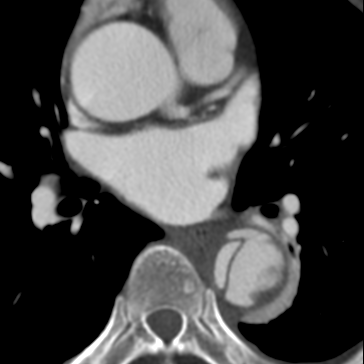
Axial CT angiography image of the chest.
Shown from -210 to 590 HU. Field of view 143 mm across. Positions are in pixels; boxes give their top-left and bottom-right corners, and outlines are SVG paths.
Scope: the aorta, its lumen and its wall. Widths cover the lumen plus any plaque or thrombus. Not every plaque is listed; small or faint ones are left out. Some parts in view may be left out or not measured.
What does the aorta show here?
Proximal ascending aorta x1=71 y1=24 x2=172 y2=123: mild dilatation, measuring 40 by 39 mm. Lumen: about 370 HU.
Descending thoracic aorta x1=201 y1=231 x2=283 y2=305: dissected, with a true and a false lumen, 34 x 28 mm. True lumen: outline M226 244L227 271L223 287H220L214 278V269L218 253Z, on the right side, about 370 HU. False lumen: (x=233, y=246), on the right anterior side; outline M232 231L266 233L268 242L281 254L280 267L277 270L269 269L271 274H276V280L270 287L252 292L249 295L252 304L249 305L235 304L226 297L231 264L247 240L242 236L229 237Z. Non-calcified plaque or thrombus: outline M213 236H225V244L215 249L218 252L213 257L214 261H204L201 258L203 247L214 240Z, on the right anterior side; outline M276 281L283 283V290L278 295L264 302L253 300V293L270 288Z, on the left posterior side.
The ascending aorta is spared here and on the rest of the scan: Stanford type B.